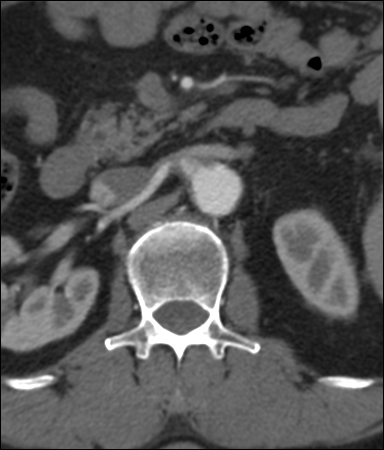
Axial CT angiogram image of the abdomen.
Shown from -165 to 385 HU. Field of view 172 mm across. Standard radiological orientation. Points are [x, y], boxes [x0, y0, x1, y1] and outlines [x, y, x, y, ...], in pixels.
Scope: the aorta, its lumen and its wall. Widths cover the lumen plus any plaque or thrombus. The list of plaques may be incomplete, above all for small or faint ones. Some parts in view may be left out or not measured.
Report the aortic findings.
Abdominal aorta: outline [195, 165, 224, 165, 239, 179, 239, 195, 226, 213, 204, 212, 200, 208, 192, 188, 191, 171]
- finding: no aneurysm, dissection or stenosis
- size: 24 x 21 mm
- lumen: near 240 HU